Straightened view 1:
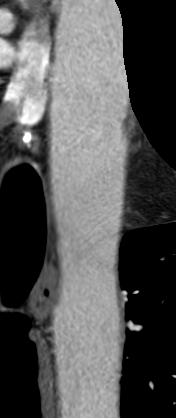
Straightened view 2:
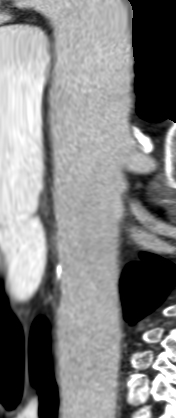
CT angiogram: the aorta straightened along its center line, two perpendicular views.
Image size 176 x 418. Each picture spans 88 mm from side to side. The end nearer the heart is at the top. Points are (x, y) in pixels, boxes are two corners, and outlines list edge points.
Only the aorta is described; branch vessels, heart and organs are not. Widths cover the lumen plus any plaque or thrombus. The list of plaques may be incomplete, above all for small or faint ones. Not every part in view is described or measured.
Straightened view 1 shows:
[{"segment": "aorta from the ascending part to the descending thoracic part", "location": "(49, 0)-(128, 417)", "finding": "mild dilatation in the arch and in the descending part", "size": "up to about 38 mm wide on this picture"}]
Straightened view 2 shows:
[{"segment": "aorta from the ascending part to the descending thoracic part", "location": "outline (15, 0) (120, 0) (126, 8) (132, 75) (127, 122) (141, 145) (121, 169) (125, 185) (119, 197) (123, 204) (116, 223) (115, 250) (121, 336) (113, 417) (61, 416) (57, 311) (62, 291) (57, 275) (60, 256) (50, 127) (55, 30) (44, 13) (18, 6)", "finding": "wider than usual in the arch and in the descending part", "size": "up to about 39 mm wide on this picture", "wall calcification": "(59, 269)"}]
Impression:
Mild dilatation of the aortic arch and descending aorta. Atherosclerosis, with aortic wall calcification.